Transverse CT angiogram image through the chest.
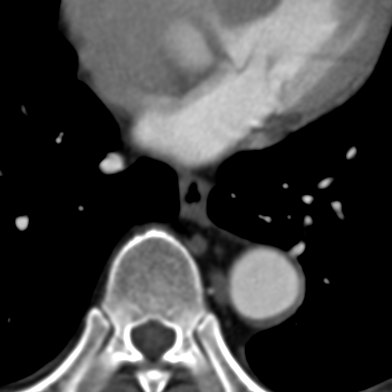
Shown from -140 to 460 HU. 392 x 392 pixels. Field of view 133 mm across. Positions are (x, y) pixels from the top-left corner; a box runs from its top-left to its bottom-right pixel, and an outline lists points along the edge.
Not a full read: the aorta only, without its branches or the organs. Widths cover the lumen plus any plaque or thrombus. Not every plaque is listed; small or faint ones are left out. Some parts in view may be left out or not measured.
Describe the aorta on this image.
[{"segment": "descending thoracic aorta", "location": "(232, 251)-(296, 315)", "finding": "no aneurysm, dissection or stenosis", "size": "diameter about 22 mm", "patent lumen": "near 280 HU"}]